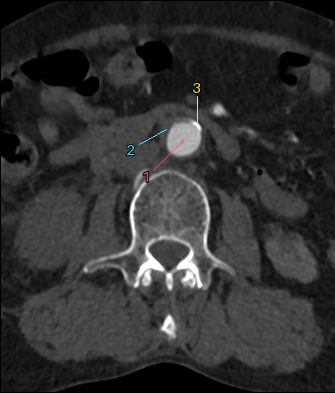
CT angiogram of the abdomen, axial slice.
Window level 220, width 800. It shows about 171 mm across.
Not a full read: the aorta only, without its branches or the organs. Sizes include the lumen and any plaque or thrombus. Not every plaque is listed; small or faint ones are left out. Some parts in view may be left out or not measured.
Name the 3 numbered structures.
1. Patent lumen of the abdominal aorta.
2. Non-calcified wall material in the abdominal aorta.
3. Calcified plaque in the abdominal aorta.
No aneurysm, dissection or stenosis here. Atherosclerosis, with calcified plaque and non-calcified plaque or thrombus.